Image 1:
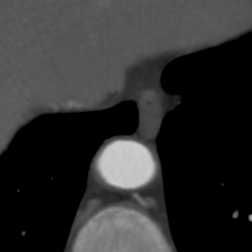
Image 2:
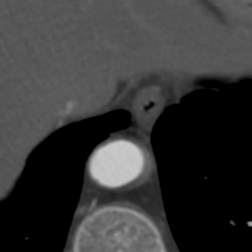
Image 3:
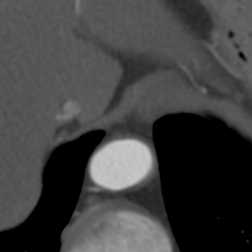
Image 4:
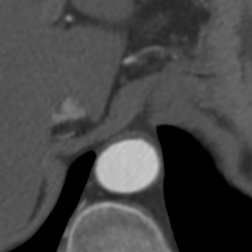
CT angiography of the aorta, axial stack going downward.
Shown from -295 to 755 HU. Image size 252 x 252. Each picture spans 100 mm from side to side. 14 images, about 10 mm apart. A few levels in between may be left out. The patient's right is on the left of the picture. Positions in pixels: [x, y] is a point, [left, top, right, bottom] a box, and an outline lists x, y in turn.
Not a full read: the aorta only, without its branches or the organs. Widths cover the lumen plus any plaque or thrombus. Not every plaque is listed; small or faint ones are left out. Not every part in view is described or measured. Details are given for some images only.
Image 2. Aorta [91, 142, 141, 185]: not aneurysmal, dissected or narrowed, 21 x 17 mm.
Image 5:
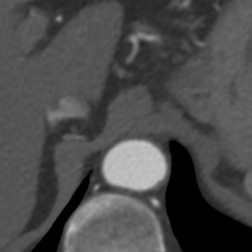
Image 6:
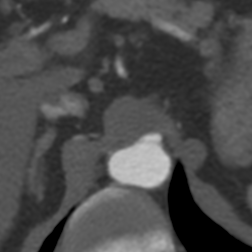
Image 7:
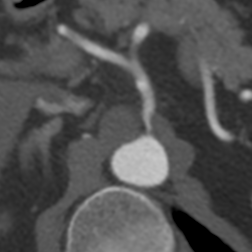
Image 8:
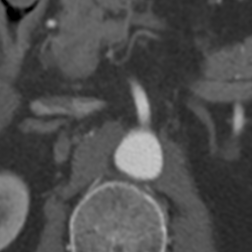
Image 6. Aorta [112, 140, 168, 185]: not aneurysmal, dissected or narrowed, short axis about 17 mm (oblique cut).
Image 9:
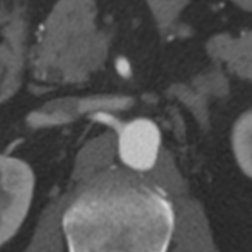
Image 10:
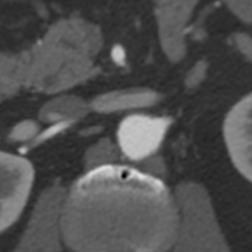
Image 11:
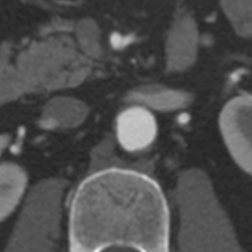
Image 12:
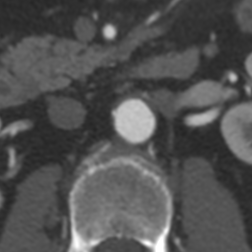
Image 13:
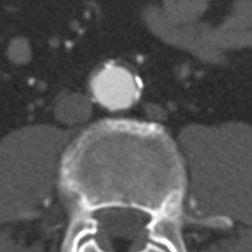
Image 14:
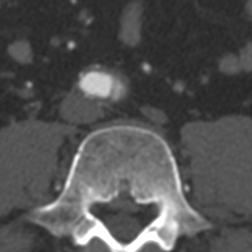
Image 10. Abdominal aorta [120, 117, 163, 156]: not aneurysmal, dissected or narrowed, measuring 18 by 16 mm.
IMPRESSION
No aneurysm, dissection or stenosis on these images. Atherosclerosis, with calcified plaque.